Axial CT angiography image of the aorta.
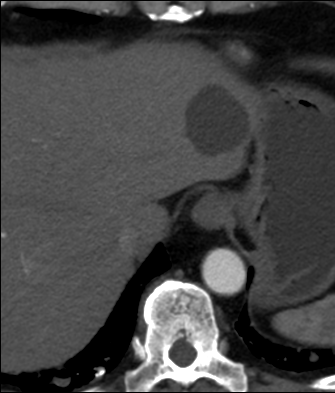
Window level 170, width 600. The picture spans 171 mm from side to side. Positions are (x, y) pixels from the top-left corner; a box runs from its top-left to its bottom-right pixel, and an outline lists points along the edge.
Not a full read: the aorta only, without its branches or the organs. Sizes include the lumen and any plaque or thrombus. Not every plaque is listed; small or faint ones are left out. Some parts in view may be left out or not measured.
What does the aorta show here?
Aorta: (204, 250)-(244, 291)
- finding: no aneurysm, dissection or stenosis
- size: about 21 mm across